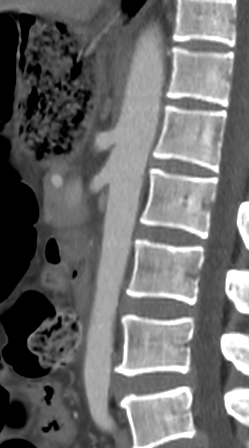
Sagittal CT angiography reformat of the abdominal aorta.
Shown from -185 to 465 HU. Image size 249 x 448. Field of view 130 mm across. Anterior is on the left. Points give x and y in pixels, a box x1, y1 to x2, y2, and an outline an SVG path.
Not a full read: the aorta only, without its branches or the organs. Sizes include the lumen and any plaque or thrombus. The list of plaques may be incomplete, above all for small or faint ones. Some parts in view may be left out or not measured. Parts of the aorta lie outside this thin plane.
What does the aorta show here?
Aorta from the diaphragm to the abdominal part outline M147 30L157 31L162 57L158 121L138 191L131 244L111 323L106 398H96L87 396L84 364L109 198L107 177L110 154L115 146L111 143L114 128L119 122L133 56L140 37Z: single lumen, without aneurysm or stenosis, greatest width here about 20 mm.